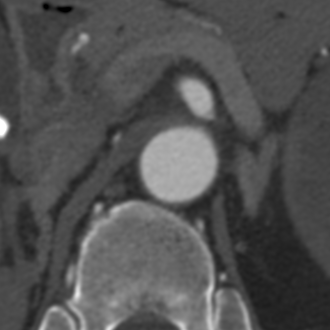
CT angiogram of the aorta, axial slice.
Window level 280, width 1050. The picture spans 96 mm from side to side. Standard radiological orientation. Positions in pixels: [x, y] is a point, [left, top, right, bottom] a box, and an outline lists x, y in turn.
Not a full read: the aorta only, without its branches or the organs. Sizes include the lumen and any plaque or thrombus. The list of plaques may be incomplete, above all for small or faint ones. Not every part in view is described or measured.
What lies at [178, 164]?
Contrast-filled lumen of the aorta.
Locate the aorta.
[140, 127, 217, 202].
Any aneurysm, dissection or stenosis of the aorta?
Single lumen, without aneurysm or stenosis.
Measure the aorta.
24 x 22 mm.
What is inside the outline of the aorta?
Contrast-filled lumen: about 450 HU.